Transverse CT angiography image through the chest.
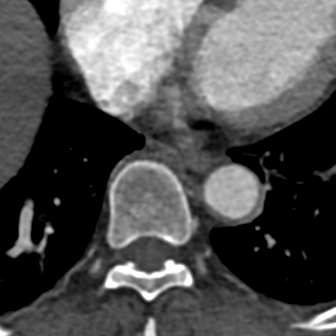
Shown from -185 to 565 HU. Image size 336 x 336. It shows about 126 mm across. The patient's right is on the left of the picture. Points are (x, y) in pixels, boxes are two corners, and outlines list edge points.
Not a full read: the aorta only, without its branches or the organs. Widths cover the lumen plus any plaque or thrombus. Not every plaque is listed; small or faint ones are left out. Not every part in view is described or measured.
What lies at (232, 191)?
Patent lumen of the descending thoracic aorta.
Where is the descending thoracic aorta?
(205, 165)-(258, 220).
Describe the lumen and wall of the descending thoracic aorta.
Patent lumen: near 320 HU.
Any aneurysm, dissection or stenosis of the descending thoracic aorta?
Not aneurysmal, dissected or narrowed.
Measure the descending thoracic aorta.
Measuring 21 by 19 mm.